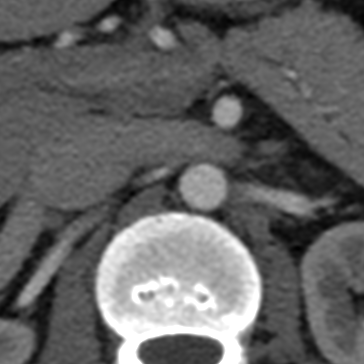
Axial CT angiography image of the abdomen.
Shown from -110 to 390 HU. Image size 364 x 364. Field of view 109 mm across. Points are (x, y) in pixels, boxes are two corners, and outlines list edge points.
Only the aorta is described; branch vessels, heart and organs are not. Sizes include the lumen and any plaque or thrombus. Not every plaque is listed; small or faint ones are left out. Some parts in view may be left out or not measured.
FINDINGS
Abdominal aorta outline (196, 165) (210, 165) (224, 179) (224, 194) (215, 206) (194, 206) (180, 190) (180, 179): unremarkable, diameter about 13 mm.
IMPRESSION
Normal aorta here.